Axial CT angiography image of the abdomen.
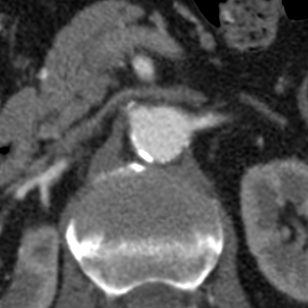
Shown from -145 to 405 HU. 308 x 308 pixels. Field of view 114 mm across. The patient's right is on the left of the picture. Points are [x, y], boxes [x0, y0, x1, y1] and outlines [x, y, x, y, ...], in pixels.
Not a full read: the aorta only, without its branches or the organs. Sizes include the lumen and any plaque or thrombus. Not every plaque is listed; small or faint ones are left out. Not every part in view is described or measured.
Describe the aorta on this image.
Abdominal aorta [131, 108, 190, 159]: no aneurysm, dissection or stenosis, 23 x 19 mm. Calcified plaque: [134, 138], along the right wall; [144, 155], along the right posterior wall.